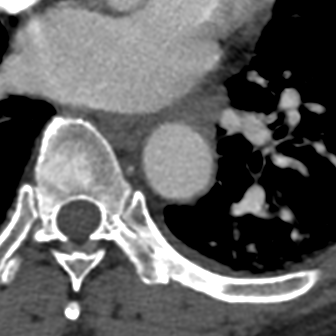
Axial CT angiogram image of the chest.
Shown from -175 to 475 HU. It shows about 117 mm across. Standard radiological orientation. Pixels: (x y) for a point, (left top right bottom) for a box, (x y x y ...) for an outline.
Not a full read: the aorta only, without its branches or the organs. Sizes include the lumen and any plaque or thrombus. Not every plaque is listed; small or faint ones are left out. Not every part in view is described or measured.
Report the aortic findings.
Descending thoracic aorta: outline (165 124 191 128 208 147 208 179 191 196 165 196 147 176 144 161 147 142)
- finding: not aneurysmal, dissected or narrowed
- size: measuring 26 by 23 mm
- contrast-filled lumen: near 250 HU